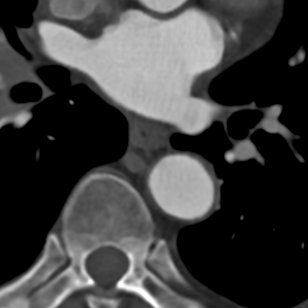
Axial CT angiography image of the chest.
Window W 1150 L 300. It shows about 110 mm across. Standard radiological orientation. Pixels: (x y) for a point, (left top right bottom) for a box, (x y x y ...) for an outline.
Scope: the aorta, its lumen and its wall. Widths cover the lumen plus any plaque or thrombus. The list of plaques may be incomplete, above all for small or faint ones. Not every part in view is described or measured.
Findings:
Descending aorta (149 156 212 218): single lumen, without aneurysm or stenosis, 24 x 21 mm. Patent lumen: near 500 HU.
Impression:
No aneurysm, dissection or stenosis here.